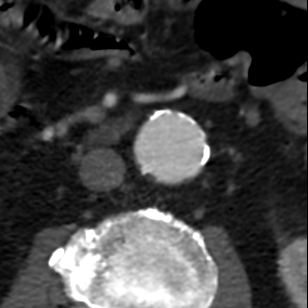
Transverse CT angiogram image through the abdomen.
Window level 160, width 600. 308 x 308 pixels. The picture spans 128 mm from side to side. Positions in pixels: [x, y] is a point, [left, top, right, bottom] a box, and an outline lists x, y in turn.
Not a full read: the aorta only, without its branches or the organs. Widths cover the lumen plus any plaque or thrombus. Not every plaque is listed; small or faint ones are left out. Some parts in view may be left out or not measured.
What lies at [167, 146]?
Patent lumen of the abdominal aorta.
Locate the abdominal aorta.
[135, 109, 206, 181].
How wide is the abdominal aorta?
Diameter about 30 mm.
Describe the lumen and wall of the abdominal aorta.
Patent lumen: near 260 HU. Wall calcification: [157, 113], on the right anterior side; [181, 115], along the anterior wall; [206, 154], on the left side.
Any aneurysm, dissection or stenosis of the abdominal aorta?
Aneurysm.